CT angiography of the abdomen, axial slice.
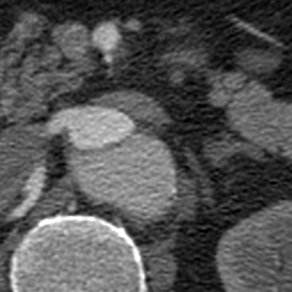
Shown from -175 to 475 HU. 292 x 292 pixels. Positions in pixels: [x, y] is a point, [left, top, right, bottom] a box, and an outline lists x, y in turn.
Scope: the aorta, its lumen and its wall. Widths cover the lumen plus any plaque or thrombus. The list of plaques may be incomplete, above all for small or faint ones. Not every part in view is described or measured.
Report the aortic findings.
Abdominal aorta outline [78, 106, 115, 108, 127, 115, 140, 133, 159, 140, 169, 152, 176, 169, 178, 194, 161, 213, 155, 217, 133, 215, 110, 201, 90, 197, 80, 187, 69, 162, 73, 145, 57, 127, 62, 111]: dissected, with a true and a false lumen. True lumen: outline [83, 106, 115, 108, 134, 122, 134, 132, 79, 171, 74, 171, 71, 155, 78, 150, 71, 143, 69, 134, 59, 130, 59, 116, 65, 108], along the right anterior wall. False lumen: [138, 163], along the left posterior wall, about 190 HU.